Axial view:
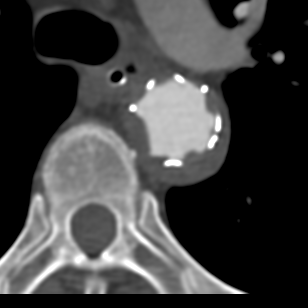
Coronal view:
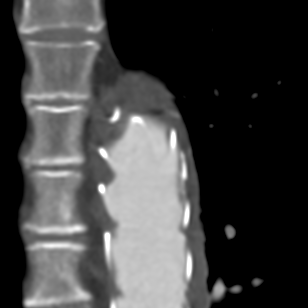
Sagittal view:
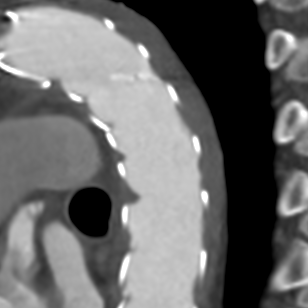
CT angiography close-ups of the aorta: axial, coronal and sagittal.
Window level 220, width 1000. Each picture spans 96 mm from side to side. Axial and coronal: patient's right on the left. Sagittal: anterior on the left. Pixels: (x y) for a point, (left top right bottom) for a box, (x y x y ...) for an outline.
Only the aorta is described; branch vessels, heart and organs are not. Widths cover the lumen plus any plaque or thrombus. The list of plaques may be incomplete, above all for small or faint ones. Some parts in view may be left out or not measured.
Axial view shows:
Descending aorta: outline (165 79 201 83 222 101 226 110 226 149 198 177 158 177 130 149 128 116 134 101)
- finding: dissection
- size: about 32 mm across
- true lumen: (176 118)
- false lumen: (193 163), on the posterior side, about 50 HU
Bright stent struts ring the lumen.
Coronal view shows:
Descending aorta: outline (124 75 164 84 163 91 171 95 169 108 186 129 184 139 197 172 208 307 112 305 110 265 105 262 112 237 99 218 101 191 95 188 103 186 91 167 95 133 94 118 88 116 99 110 103 93)
- finding: dissected, with a true and a false lumen
- size: greatest width here about 30 mm
- true lumen: (148 230)
- false lumen: (106 220); (139 95)
Bright stent struts ring the lumen.
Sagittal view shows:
Aorta from the arch to the descending thoracic part: outline (23 0 121 4 160 32 191 81 221 157 209 307 116 304 123 295 118 267 125 264 118 233 127 230 118 185 125 174 112 155 118 148 82 96 41 87 30 73 0 71 6 65 0 21 18 15 9 10)
- finding: dissection, with two lumens
- size: up to about 31 mm wide on this picture
- true lumen: (145 124)
- false lumen: (126 193); (158 53)
Bright stent struts ring the lumen.
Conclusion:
Dissection of the aortic arch and descending aorta.